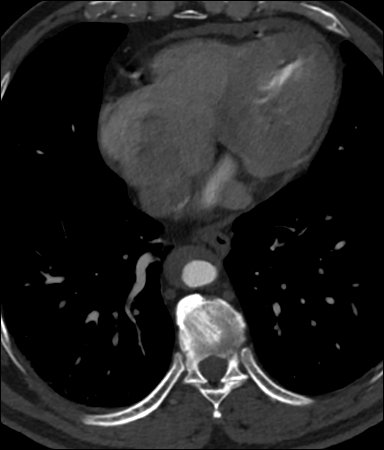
Transverse CT angiogram image through the chest.
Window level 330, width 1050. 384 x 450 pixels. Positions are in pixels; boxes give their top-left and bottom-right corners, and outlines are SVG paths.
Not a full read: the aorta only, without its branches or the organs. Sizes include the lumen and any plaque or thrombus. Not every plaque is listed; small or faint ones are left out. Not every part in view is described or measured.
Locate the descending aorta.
x1=167 y1=246 x2=216 y2=287.
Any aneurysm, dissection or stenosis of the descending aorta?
Dissection, with two lumens.
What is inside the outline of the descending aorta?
True lumen: (x=197, y=273), along the left posterior wall. False lumen: outline M185 246H198L204 249L212 260L194 258L188 261L180 274L184 283L180 285L170 277L167 262L173 252Z, on the right anterior side, near 40 HU.